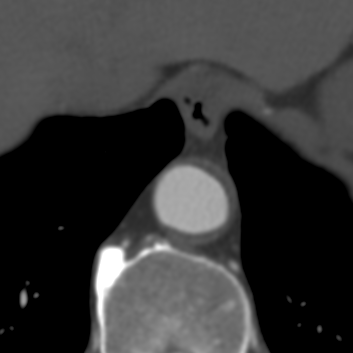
CT angiography of the aorta, axial slice.
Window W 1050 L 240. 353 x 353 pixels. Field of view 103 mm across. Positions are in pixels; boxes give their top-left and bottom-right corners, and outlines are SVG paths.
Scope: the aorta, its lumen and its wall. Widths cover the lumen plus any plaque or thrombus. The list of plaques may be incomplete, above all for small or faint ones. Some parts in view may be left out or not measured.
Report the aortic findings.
Aorta x1=154 y1=154 x2=238 y2=247: no aneurysm, dissection or stenosis, about 26 mm across. Patent lumen: outline M187 163L215 177L229 203L226 219L206 233H184L165 226L154 210L156 184L170 168Z, near 400 HU. Non-calcified wall material: outline M163 227L184 234H206L217 229L220 234L207 245L177 247L163 233Z, along the posterior wall; outline M182 154L209 158L224 170L238 205L233 222L226 220L230 203L223 184L196 164H175L174 160Z, on the left anterior side.